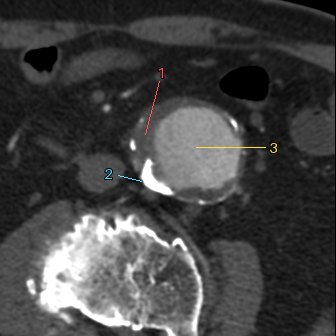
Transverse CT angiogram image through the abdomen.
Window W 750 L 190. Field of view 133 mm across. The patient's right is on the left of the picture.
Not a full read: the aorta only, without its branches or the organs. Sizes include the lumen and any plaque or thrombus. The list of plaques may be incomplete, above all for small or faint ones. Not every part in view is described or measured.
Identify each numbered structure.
1. Non-calcified wall material in the abdominal aorta.
2. Wall calcification in the abdominal aorta.
3. Patent lumen of the abdominal aorta.
Aneurysm of the abdominal aorta. Calcified plaque and non-calcified plaque or thrombus.